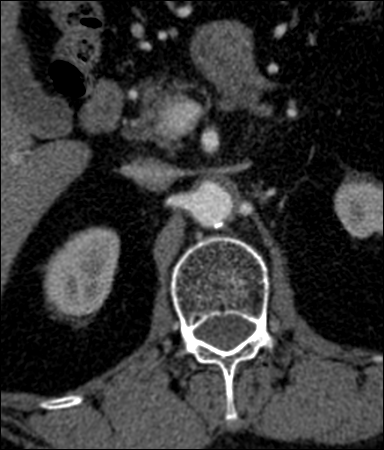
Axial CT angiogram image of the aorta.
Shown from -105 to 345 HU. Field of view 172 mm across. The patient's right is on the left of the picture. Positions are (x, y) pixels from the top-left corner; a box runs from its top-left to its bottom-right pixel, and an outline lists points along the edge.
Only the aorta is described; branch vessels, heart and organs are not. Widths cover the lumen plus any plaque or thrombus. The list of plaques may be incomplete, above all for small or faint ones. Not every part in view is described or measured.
Aorta:
Aorta outline (208, 176) (228, 180) (237, 193) (237, 211) (219, 227) (203, 224) (185, 206) (185, 198) (194, 186): no aneurysm, dissection or stenosis, measuring 23 by 22 mm. Contrast-filled lumen: (210, 204), about 220 HU. Non-calcified plaque or thrombus: outline (208, 176) (222, 177) (236, 189) (237, 206) (233, 215) (230, 215) (233, 205) (231, 197) (216, 183) (208, 180) (197, 191) (193, 191) (194, 186), on the left anterior side, about 50 HU. Calcified plaque: (217, 225), along the posterior wall.
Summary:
No aneurysm, dissection or stenosis here. Calcified plaque and non-calcified plaque or thrombus.